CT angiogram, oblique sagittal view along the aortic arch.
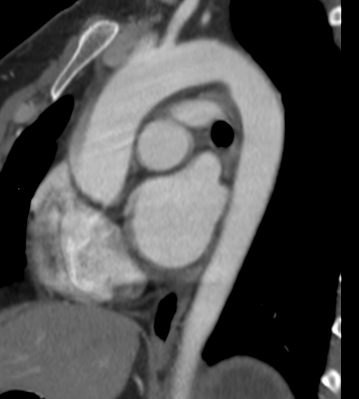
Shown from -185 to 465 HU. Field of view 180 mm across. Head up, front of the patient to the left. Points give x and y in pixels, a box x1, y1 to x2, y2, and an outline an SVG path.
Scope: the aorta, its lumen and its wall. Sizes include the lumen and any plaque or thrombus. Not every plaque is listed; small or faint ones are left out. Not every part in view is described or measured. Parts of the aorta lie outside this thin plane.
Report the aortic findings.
Aorta from the ascending part to the descending thoracic part outline M170 28L175 46L214 41L238 53L267 83L282 116L264 205L186 374L183 398H175V379L188 318L223 234L244 146L242 115L228 83L199 82L158 100L136 126L121 182H80L70 160L113 76L140 41L162 43Z: normal, up to about 28 mm wide on this picture.